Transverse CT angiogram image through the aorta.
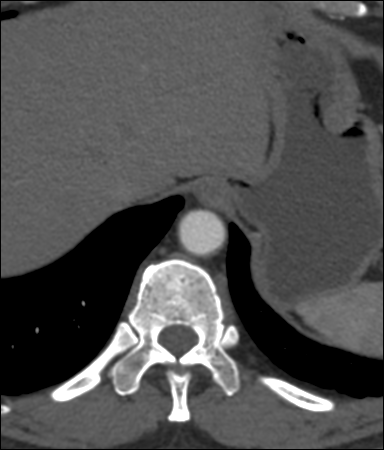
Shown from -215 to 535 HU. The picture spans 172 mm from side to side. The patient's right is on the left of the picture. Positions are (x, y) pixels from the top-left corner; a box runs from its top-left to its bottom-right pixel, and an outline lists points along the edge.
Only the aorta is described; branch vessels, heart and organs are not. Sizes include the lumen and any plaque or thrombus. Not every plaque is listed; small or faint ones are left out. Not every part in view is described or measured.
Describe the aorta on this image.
Aorta: (180, 212)-(222, 252)
- finding: unremarkable
- size: diameter about 19 mm